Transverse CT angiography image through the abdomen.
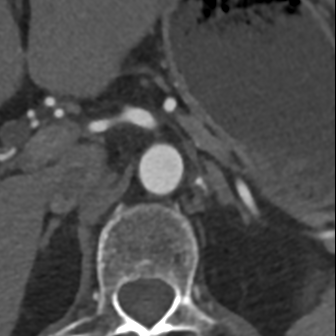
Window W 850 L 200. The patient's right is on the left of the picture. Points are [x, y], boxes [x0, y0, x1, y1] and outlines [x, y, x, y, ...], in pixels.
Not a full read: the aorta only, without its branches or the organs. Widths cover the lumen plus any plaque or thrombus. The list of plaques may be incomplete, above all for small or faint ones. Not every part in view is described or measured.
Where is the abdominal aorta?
[140, 145, 183, 193].
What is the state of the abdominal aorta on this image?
Single lumen, without aneurysm or stenosis.
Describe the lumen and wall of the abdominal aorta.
Contrast-filled lumen: near 380 HU.